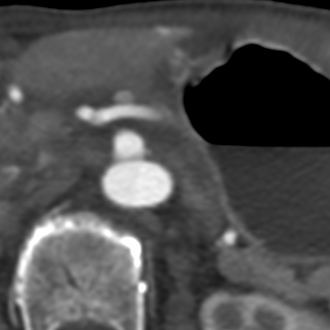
Axial CT angiogram image of the abdomen.
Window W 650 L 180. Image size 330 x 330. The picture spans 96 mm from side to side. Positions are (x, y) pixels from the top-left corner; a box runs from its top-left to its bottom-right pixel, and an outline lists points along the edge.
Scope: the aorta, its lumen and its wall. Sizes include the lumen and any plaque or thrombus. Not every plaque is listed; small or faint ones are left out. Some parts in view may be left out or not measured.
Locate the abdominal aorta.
(105, 161)-(169, 204).
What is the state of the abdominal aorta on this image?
Single lumen, without aneurysm or stenosis.
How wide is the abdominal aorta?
Short axis about 13 mm (oblique cut).
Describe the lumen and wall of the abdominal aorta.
Patent lumen: near 440 HU.